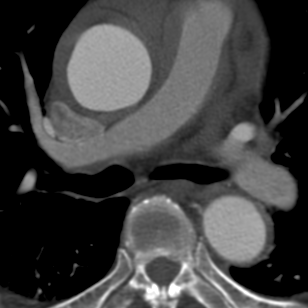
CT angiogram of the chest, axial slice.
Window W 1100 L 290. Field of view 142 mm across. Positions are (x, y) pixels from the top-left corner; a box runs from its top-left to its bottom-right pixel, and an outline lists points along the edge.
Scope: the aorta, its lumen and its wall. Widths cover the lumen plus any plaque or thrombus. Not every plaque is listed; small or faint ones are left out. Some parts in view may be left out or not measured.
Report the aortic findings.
Ascending aorta (68, 25)-(151, 110): slightly wide (borderline), with no dissection or stenosis, about 39 mm across. Patent lumen: about 430 HU.
Descending aorta (203, 197)-(272, 262): mild dilatation, measuring 34 by 29 mm. Patent lumen: about 430 HU. Non-calcified wall material: outline (266, 228) (271, 228) (272, 236) (267, 250) (263, 251), on the left side, about 50 HU.